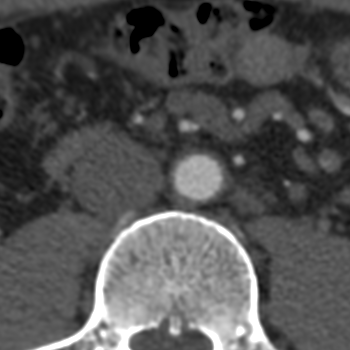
Transverse CT angiogram image through the abdomen.
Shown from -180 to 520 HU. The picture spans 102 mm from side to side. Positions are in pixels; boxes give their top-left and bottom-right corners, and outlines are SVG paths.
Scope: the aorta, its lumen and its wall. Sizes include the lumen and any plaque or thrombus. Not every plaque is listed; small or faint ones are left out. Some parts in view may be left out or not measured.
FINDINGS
Abdominal aorta x1=168 y1=148 x2=231 y2=205: no aneurysm, dissection or stenosis, measuring 19 by 17 mm. Contrast-filled lumen: outline M191 155H205L220 168V188L203 200H193L175 186L179 163Z. Non-calcified plaque or thrombus: outline M184 148H205L207 152L191 154L180 161L174 171V185L170 186L168 167Z, along the right anterior wall; outline M220 158L229 167L231 184L218 199L215 194L223 181L217 161Z, on the left side.
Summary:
No aneurysm, dissection or stenosis here. Atherosclerosis, with non-calcified plaque or thrombus.